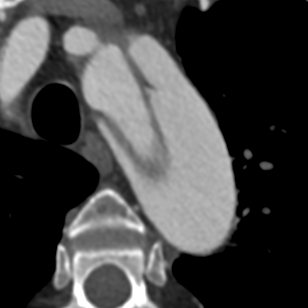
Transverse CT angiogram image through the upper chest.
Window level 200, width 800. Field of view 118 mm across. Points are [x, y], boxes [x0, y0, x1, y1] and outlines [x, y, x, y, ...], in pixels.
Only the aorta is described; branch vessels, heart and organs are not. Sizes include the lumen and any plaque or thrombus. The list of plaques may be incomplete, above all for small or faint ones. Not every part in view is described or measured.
Aorta:
Aortic arch outline [74, 27, 117, 47, 148, 36, 166, 52, 207, 107, 229, 157, 235, 193, 228, 231, 208, 251, 187, 251, 169, 242, 145, 212, 101, 130, 99, 112, 83, 91, 89, 62, 66, 47, 66, 35]: dissection, seen along its length, about 39 mm in width. True lumen: [110, 86], near 350 HU. False lumen: [194, 203], near 340 HU.
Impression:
Dissection of the aortic arch.